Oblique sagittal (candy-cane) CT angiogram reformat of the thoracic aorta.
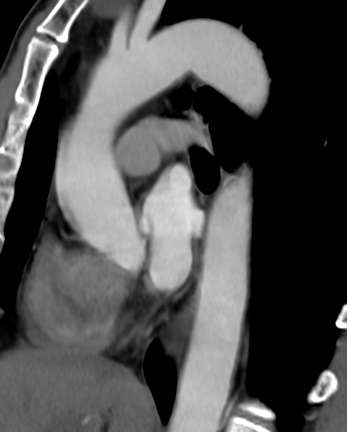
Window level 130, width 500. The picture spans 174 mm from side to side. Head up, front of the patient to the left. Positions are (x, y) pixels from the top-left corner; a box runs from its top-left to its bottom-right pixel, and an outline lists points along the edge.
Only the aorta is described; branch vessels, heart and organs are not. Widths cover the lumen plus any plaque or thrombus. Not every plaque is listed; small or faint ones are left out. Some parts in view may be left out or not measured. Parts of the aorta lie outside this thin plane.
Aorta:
Aorta from the ascending part to the descending thoracic part outline (202, 21) (223, 26) (253, 51) (264, 79) (259, 101) (245, 104) (193, 70) (185, 70) (123, 112) (109, 132) (115, 136) (109, 139) (109, 151) (138, 229) (134, 235) (72, 232) (66, 215) (73, 208) (57, 190) (58, 158) (70, 146) (94, 78) (142, 41) (179, 23): not aneurysmal, dissected or narrowed, up to about 29 mm wide on this picture.
Aorta from the descending thoracic part to the diaphragm outline (239, 181) (244, 184) (244, 202) (247, 204) (246, 242) (243, 246) (245, 294) (225, 402) (215, 431) (172, 431) (186, 365) (193, 345) (197, 342) (195, 335) (198, 329) (205, 256) (210, 243) (208, 236) (211, 218) (225, 190) (235, 185) (237, 188): no aneurysm, dissection or stenosis, greatest width here about 23 mm.
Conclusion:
No aneurysm, dissection or stenosis here.